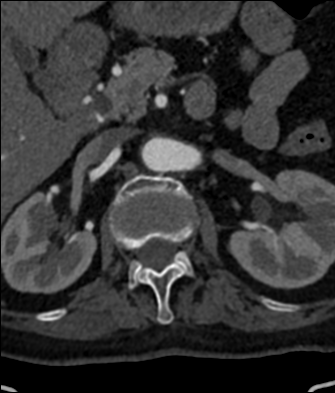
Transverse CT angiography image through the abdomen.
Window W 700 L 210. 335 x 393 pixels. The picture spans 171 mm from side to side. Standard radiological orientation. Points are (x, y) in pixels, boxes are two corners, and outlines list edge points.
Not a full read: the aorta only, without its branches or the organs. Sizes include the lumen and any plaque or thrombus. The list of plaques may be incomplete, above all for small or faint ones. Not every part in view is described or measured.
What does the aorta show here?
Abdominal aorta outline (153, 139) (175, 141) (194, 149) (198, 153) (198, 159) (189, 168) (153, 169) (144, 160) (144, 148): not aneurysmal, dissected or narrowed, cut lengthwise, about 16 mm wide. Contrast-filled lumen: about 340 HU.